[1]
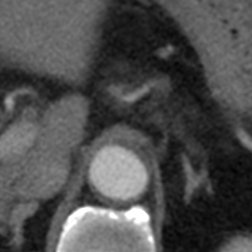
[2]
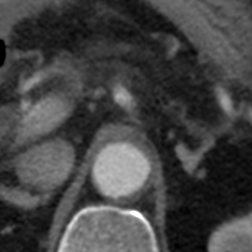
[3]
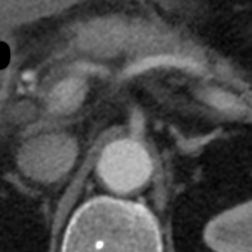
CT angiogram of the aorta, axial stack going downward.
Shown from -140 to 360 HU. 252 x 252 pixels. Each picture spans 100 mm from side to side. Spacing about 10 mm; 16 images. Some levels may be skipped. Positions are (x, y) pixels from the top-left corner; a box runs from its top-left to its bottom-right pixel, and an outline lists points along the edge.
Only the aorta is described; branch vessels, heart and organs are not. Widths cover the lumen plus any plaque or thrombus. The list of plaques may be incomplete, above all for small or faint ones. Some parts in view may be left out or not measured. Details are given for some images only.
Image 3. Aorta outline (117, 140) (137, 142) (151, 162) (149, 175) (137, 187) (129, 190) (114, 190) (98, 169) (103, 151): no aneurysm, dissection or stenosis, about 20 mm across.
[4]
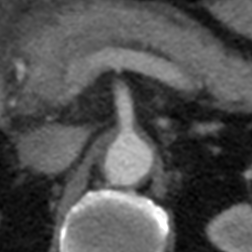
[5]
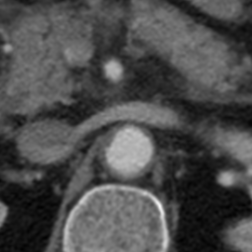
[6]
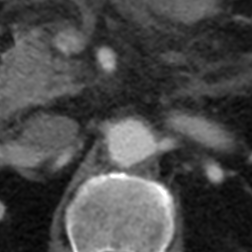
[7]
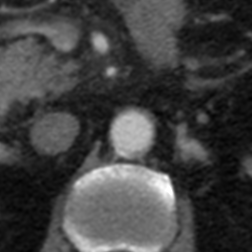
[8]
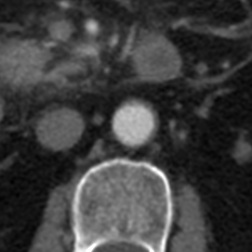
Image 6. Aorta outline (127, 122) (138, 122) (153, 137) (156, 149) (130, 165) (121, 165) (110, 156) (108, 131) (115, 125): single lumen, without aneurysm or stenosis, diameter about 18 mm.
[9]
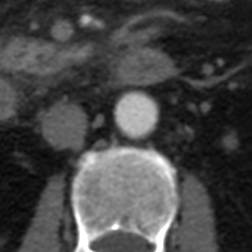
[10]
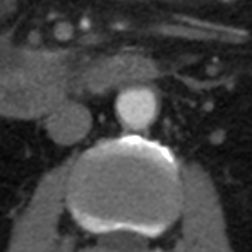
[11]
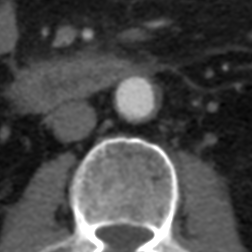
Image 10. Abdominal aorta outline (129, 91) (147, 91) (153, 98) (153, 114) (144, 124) (130, 124) (118, 110) (120, 98): no aneurysm, dissection or stenosis, 15 x 14 mm.
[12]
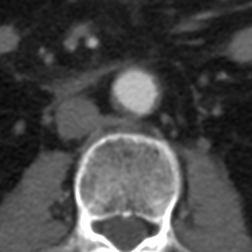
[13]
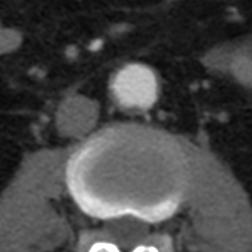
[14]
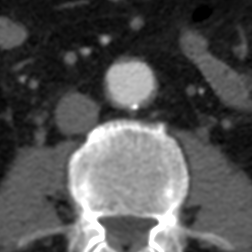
Image 12. Abdominal aorta outline (127, 73) (146, 75) (155, 87) (155, 96) (146, 111) (134, 111) (118, 98) (118, 80): single lumen, without aneurysm or stenosis, measuring 17 by 15 mm.
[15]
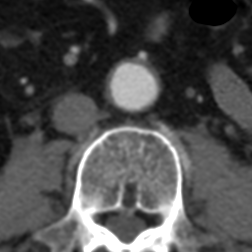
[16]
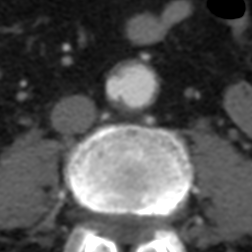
Image 16. Abdominal aorta outline (125, 61) (144, 63) (153, 70) (158, 80) (155, 100) (148, 109) (137, 114) (127, 114) (117, 109) (108, 95) (108, 75) (115, 66): not aneurysmal, dissected or narrowed, about 21 mm across. Patent lumen: (136, 86). Non-calcified plaque or thrombus: (117, 72), on the right anterior side; (121, 105), on the posterior side.
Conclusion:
No aneurysm, dissection or stenosis on these images. Atherosclerosis, with calcified and non-calcified wall material.